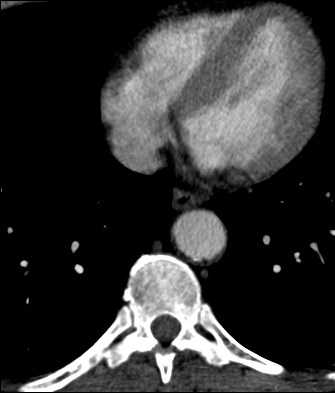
CT angiogram of the aorta, axial slice.
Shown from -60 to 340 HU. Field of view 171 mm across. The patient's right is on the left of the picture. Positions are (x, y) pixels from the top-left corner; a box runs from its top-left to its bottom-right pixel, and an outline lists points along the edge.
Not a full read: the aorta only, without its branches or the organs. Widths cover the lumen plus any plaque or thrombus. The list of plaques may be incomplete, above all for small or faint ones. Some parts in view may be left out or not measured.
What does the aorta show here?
Aorta: (170, 211)-(226, 265)
- finding: not aneurysmal, dissected or narrowed
- size: diameter about 29 mm
- contrast-filled lumen: (199, 234), about 180 HU
- non-calcified plaque or thrombus: outline (171, 231) (175, 234) (178, 247) (194, 261) (202, 258) (209, 259) (221, 249) (224, 251) (211, 264) (190, 264) (173, 248) (170, 241), on the posterior side